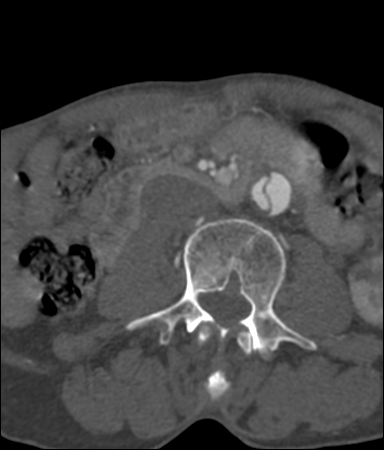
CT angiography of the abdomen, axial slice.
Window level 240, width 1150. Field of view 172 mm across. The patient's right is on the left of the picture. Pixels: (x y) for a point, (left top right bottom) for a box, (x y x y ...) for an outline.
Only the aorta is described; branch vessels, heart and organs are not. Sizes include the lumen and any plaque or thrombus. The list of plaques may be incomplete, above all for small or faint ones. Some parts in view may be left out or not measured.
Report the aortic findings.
Abdominal aorta outline (270 173 282 174 290 183 290 200 278 213 270 213 263 209 252 198 252 186 261 177): dissection, diameter about 18 mm. True lumen: outline (264 176 269 177 263 189 269 200 267 209 263 209 252 198 252 186), along the right wall, near 450 HU. False lumen: outline (270 173 282 174 290 183 290 200 278 213 273 213 267 194 266 184 270 180), on the left side, about 460 HU.